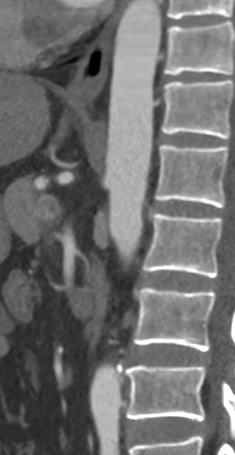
Sagittal CT angiogram reformat of the abdominal aorta.
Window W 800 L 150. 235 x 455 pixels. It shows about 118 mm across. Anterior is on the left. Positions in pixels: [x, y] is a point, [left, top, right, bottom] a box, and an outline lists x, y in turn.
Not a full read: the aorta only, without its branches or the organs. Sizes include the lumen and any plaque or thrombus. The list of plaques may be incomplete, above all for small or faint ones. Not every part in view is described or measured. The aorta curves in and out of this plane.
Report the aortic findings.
Aorta from the descending thoracic part to the abdominal part [104, 0, 160, 256]: single lumen, without aneurysm or stenosis, greatest width here about 22 mm.
Abdominal aorta [91, 357, 122, 427]: not aneurysmal, dissected or narrowed, greatest width here about 14 mm. Non-calcified plaque or thrombus: outline [107, 357, 116, 357, 117, 362, 114, 366, 102, 365, 107, 361]. Wall calcification: [119, 368].